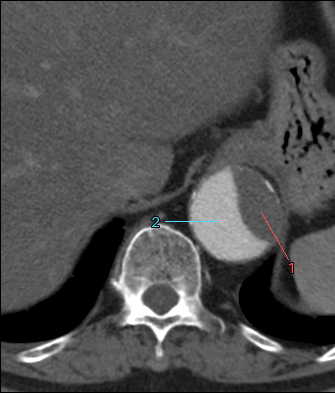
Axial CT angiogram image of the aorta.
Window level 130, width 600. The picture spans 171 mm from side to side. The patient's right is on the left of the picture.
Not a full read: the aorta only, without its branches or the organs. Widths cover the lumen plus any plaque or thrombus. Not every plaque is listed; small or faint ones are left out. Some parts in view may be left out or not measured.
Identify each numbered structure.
1. Non-calcified wall material in the aorta.
2. Contrast-filled lumen of the aorta.
Aneurysm of the aorta. Non-calcified plaque or thrombus.